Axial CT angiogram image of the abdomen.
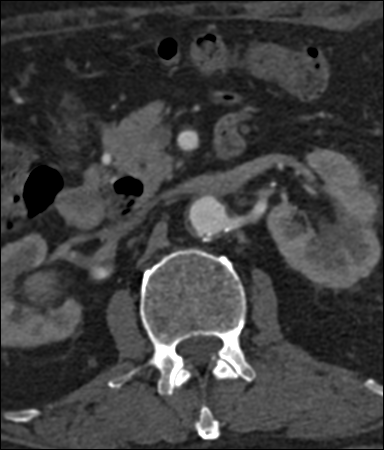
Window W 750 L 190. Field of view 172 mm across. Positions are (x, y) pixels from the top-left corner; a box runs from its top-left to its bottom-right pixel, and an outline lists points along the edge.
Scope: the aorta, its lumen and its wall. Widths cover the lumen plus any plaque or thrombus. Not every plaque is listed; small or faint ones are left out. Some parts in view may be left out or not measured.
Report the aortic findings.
[{"segment": "abdominal aorta", "location": "(191, 197)-(227, 237)", "finding": "single lumen, without aneurysm or stenosis", "size": "measuring 18 by 16 mm", "contrast-filled lumen": "near 280 HU"}]